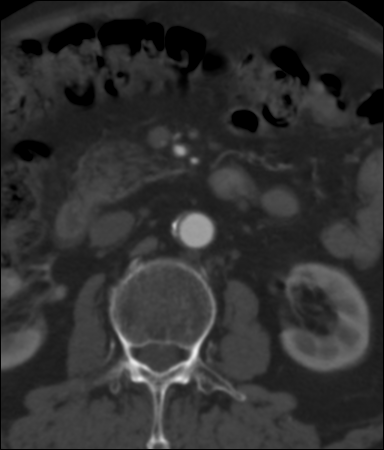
Axial CT angiography image of the abdomen.
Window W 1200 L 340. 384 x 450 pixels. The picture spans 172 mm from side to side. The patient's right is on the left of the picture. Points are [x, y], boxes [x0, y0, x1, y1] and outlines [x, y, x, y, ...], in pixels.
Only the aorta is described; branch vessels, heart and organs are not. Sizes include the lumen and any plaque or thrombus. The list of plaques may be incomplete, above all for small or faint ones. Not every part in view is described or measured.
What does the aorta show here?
Abdominal aorta [171, 213, 213, 246]: single lumen, without aneurysm or stenosis, about 15 mm wide, cut at a slant. Calcified plaque: [174, 225], along the right wall.